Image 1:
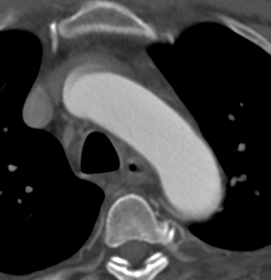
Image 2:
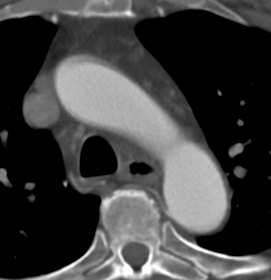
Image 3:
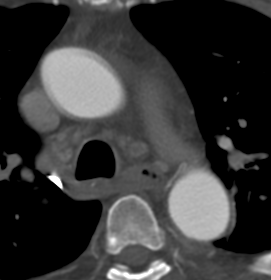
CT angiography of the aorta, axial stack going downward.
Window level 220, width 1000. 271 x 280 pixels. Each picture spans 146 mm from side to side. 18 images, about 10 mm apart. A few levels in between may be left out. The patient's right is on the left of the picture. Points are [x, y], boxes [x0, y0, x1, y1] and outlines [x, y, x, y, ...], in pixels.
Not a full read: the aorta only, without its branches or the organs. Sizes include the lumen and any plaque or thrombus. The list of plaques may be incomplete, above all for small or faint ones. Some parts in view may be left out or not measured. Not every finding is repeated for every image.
Image 1. Aortic arch outline [92, 74, 120, 76, 144, 88, 170, 108, 191, 129, 208, 149, 217, 170, 219, 197, 213, 208, 196, 212, 178, 209, 170, 201, 157, 168, 139, 150, 100, 122, 86, 115, 75, 114, 67, 107, 64, 99, 65, 85, 68, 82, 75, 82, 83, 75]: single lumen, without aneurysm or stenosis, seen along its length, about 30 mm in width.
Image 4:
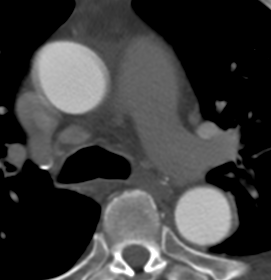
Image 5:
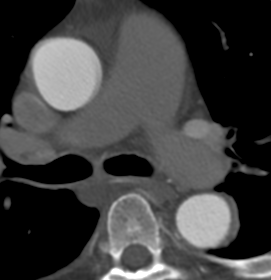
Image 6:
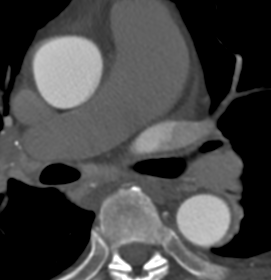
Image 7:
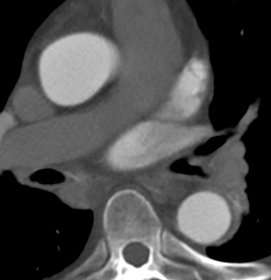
Image 4. Ascending aorta outline [55, 43, 80, 45, 92, 52, 99, 64, 104, 79, 104, 91, 100, 99, 84, 111, 71, 112, 60, 109, 49, 99, 41, 85, 39, 57, 45, 46]: borderline in width, below aneurysm size; no dissection or stenosis, about 37 mm across. Descending thoracic aorta outline [199, 188, 212, 189, 219, 193, 227, 202, 229, 209, 227, 230, 220, 238, 208, 243, 198, 243, 186, 238, 179, 230, 175, 219, 175, 212, 180, 199, 186, 193]: single lumen, without aneurysm or stenosis, 30 x 30 mm.
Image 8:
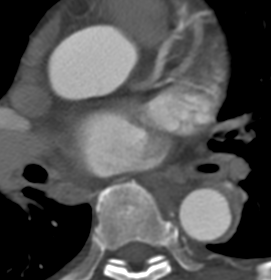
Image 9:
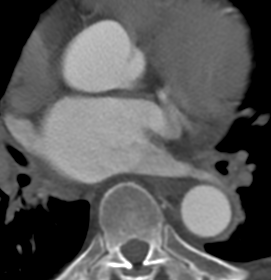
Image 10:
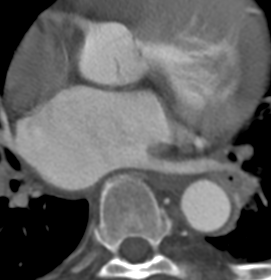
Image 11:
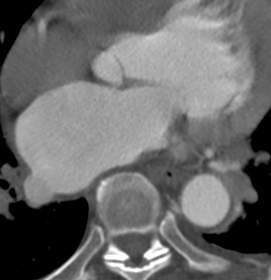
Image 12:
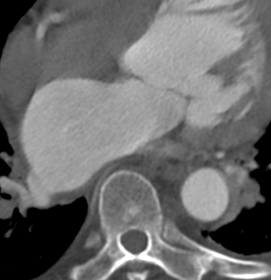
Image 9. Descending thoracic aorta outline [198, 187, 211, 187, 223, 195, 227, 201, 229, 219, 223, 228, 214, 234, 196, 233, 184, 220, 184, 200]: no aneurysm, dissection or stenosis, diameter about 26 mm.
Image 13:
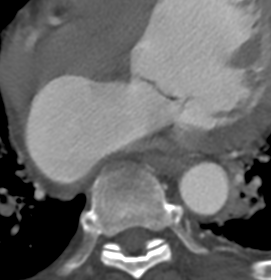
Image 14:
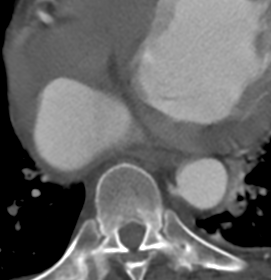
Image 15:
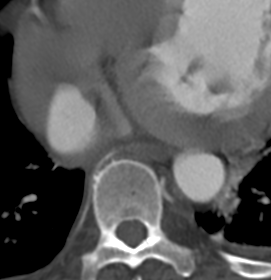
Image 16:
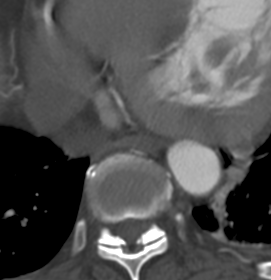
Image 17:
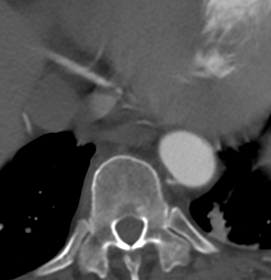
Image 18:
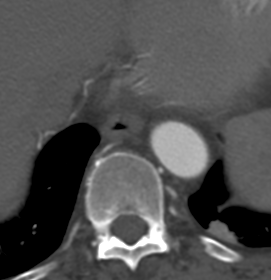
Image 15. Descending thoracic aorta outline [193, 156, 212, 156, 222, 166, 222, 183, 207, 198, 191, 197, 178, 183, 175, 176, 175, 168, 184, 159]: single lumen, without aneurysm or stenosis, diameter about 25 mm.
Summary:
Mild dilatation of the descending thoracic aorta, seen from images 3 to 5. Borderline calibre of the ascending aorta, seen from images 4 to 7. No dissection or stenosis on these images. Atherosclerosis, with non-calcified plaque or thrombus.